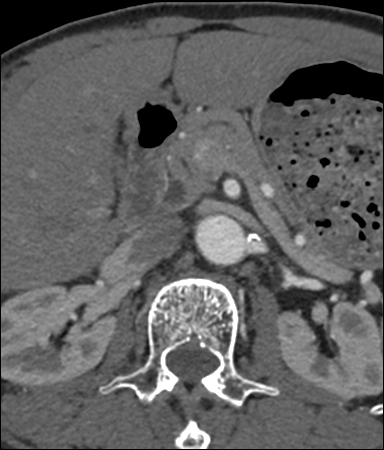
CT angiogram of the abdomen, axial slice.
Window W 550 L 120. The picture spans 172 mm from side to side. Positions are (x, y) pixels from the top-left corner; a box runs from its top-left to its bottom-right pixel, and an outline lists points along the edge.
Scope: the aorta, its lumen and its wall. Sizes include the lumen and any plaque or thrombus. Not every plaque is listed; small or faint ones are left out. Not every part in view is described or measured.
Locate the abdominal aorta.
(198, 216)-(246, 261).
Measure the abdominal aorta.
Short axis about 20 mm (oblique cut).
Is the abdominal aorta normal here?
Not aneurysmal, dissected or narrowed.
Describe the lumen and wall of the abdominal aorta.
Lumen: about 250 HU.